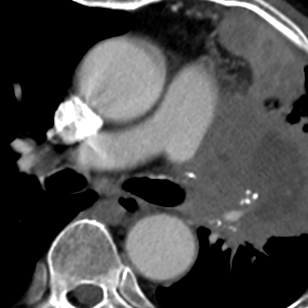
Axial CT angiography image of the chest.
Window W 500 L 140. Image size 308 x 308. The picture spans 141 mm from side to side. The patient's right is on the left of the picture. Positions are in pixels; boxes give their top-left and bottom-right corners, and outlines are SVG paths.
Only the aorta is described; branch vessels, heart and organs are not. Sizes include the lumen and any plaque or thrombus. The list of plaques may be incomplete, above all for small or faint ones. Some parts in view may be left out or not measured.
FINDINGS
Ascending aorta outline M108 41L134 43L149 54L164 72L161 91L155 101L143 113L126 120L103 116L80 91V73L84 61L93 49Z: borderline in width, below aneurysm size; no dissection or stenosis, about 37 mm across.
Descending aorta outline M158 215L179 220L187 228L193 243L192 260L173 276H148L136 266L128 254L127 242L131 230L141 220Z: single lumen, without aneurysm or stenosis, measuring 30 by 29 mm.
Summary:
Borderline calibre of the ascending aorta.